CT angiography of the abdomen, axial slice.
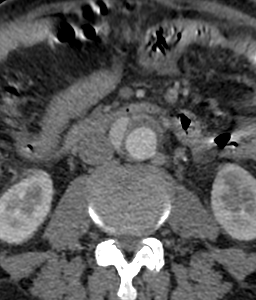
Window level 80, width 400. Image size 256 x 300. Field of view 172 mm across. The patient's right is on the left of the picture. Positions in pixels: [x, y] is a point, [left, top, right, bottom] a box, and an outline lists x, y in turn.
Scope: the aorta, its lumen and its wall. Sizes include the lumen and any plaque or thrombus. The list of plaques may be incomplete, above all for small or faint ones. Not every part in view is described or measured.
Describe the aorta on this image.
Abdominal aorta: outline [121, 117, 126, 117, 131, 120, 143, 118, 151, 122, 157, 128, 159, 140, 155, 148, 155, 153, 152, 156, 143, 159, 134, 158, 122, 152, 111, 142, 111, 128]
- finding: dissection
- size: 35 x 27 mm
- true lumen: outline [121, 117, 126, 117, 128, 120, 117, 148, 111, 142, 111, 139, 114, 137, 110, 135, 110, 131, 114, 126, 113, 124], on the right side, near 120 HU
- false lumen: [135, 144], on the posterior side, near 140 HU